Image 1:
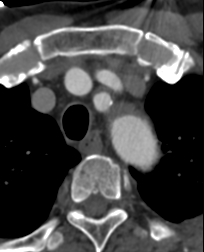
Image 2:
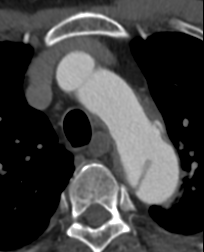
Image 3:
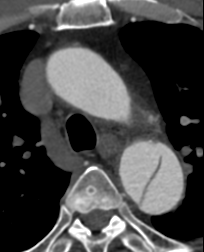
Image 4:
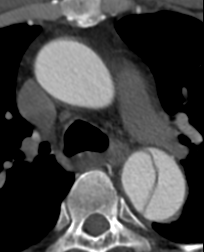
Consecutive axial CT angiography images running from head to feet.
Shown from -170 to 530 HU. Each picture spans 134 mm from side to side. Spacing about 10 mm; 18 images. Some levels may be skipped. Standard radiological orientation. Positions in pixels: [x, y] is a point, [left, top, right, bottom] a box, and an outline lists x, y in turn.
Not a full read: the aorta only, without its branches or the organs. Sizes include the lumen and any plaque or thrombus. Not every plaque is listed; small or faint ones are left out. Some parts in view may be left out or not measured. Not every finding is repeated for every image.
Image 3. Ascending aorta [47, 48, 128, 120]: slightly wide (borderline), with no dissection or stenosis, cut lengthwise, about 35 mm wide. Descending thoracic aorta [119, 138, 183, 213]: dissection, short axis about 40 mm (oblique cut). True lumen: [139, 162], along the right anterior wall. False lumen: [164, 190], on the left posterior side, about 310 HU.
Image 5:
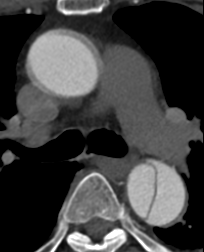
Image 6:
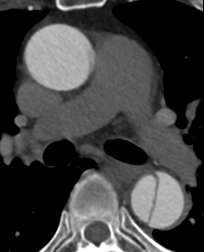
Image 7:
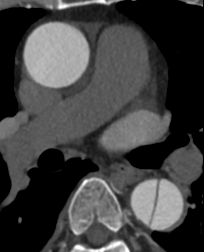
Image 7. Ascending aorta [24, 23, 89, 86]: mildly dilated, measuring 43 by 42 mm. Descending thoracic aorta [131, 180, 182, 229]: dissected, with a true and a false lumen, about 33 mm across. True lumen: [143, 200], along the right wall. False lumen: [169, 206], along the left wall, near 310 HU.
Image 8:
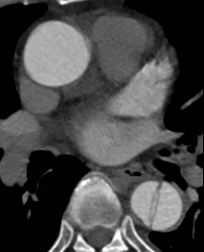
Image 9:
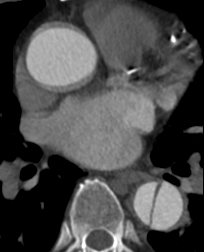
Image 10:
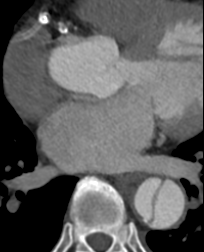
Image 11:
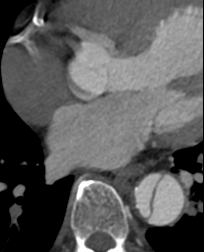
Image 8. Ascending aorta [24, 22, 88, 85]: mild dilatation, about 42 mm across. Descending thoracic aorta [131, 182, 180, 229]: dissection, with two lumens, 34 x 30 mm. True lumen: [141, 201], along the right wall. False lumen: [169, 205], on the left side, near 310 HU.
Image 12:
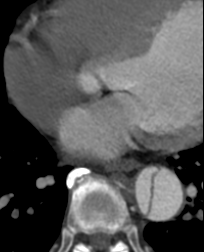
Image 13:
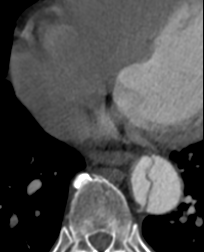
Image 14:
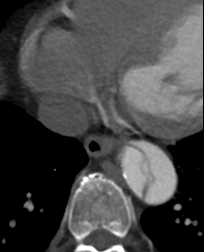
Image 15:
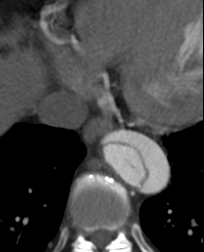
Image 12. Descending thoracic aorta [136, 168, 182, 219]: dissection, measuring 35 by 30 mm. True lumen: [143, 187], on the right side. False lumen: [167, 197], along the left wall, about 300 HU.
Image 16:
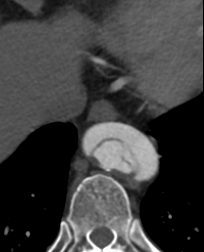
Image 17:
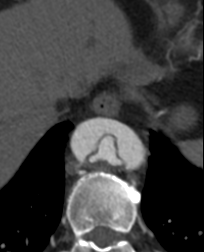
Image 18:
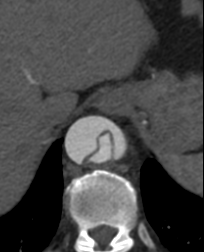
Image 16. Descending thoracic aorta [83, 123, 157, 179]: dissection, with two lumens, about 34 mm wide, cut at a slant. True lumen: [109, 154], on the right posterior side. False lumen: [139, 153], along the left wall, near 310 HU. Non-calcified plaque or thrombus: [94, 160], on the right side; [121, 175], on the posterior side.
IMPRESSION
Dissection of the aortic arch and descending thoracic aorta, seen from images 1 to 18, widest on image 3 (short axis about 40 mm). Mild dilatation of the ascending aorta, seen from images 6 to 9. Stanford type B dissection, since the ascending aorta is not involved. Aortic wall calcification.